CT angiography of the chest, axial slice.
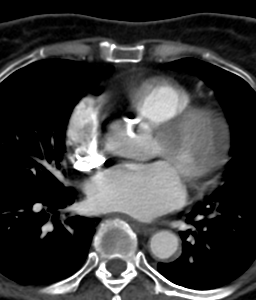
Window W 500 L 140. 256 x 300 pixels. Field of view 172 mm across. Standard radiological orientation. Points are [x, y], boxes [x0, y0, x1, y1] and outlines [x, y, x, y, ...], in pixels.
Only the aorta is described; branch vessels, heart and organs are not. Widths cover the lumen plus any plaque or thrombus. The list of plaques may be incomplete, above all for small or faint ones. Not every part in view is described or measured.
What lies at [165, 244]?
Patent lumen of the descending aorta.
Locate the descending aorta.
[147, 228, 181, 262].
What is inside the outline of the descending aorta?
Patent lumen: outline [162, 232, 167, 232, 176, 238, 176, 248, 167, 257, 158, 256, 158, 253, 155, 253, 151, 246, 153, 241, 152, 238], about 240 HU. Non-calcified plaque or thrombus: [174, 255], nearly circumferential, about 80 HU.
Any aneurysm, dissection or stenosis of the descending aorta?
Single lumen, without aneurysm or stenosis.
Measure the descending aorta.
About 24 mm across.